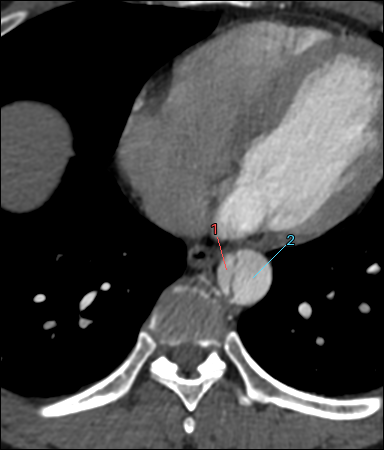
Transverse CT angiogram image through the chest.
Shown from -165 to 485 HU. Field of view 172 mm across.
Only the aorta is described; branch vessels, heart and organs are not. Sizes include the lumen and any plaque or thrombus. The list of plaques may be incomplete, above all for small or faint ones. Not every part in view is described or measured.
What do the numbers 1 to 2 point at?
1. True lumen of the descending aorta.
2. False lumen of the descending aorta.
Dissection of the descending aorta.